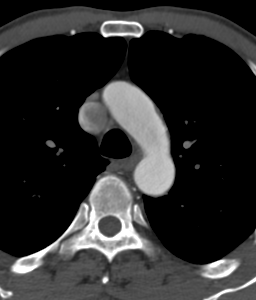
CT angiography of the upper chest, axial slice.
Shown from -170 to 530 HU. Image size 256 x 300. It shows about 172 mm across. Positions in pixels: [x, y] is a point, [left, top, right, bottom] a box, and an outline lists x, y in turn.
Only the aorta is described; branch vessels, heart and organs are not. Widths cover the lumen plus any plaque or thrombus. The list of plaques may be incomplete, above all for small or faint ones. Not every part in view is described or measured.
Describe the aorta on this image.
Aortic arch outline [116, 82, 125, 82, 143, 93, 152, 103, 155, 113, 165, 127, 165, 135, 168, 142, 168, 156, 173, 165, 173, 178, 169, 186, 161, 193, 147, 193, 138, 186, 135, 180, 136, 167, 145, 157, 145, 153, 137, 140, 116, 119, 105, 101, 105, 89, 110, 84]: single lumen, without aneurysm or stenosis, cut lengthwise, about 25 mm wide.